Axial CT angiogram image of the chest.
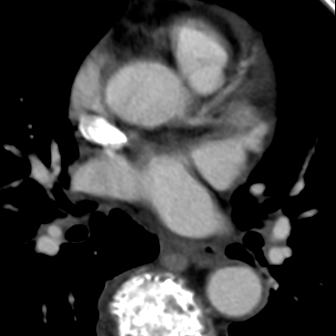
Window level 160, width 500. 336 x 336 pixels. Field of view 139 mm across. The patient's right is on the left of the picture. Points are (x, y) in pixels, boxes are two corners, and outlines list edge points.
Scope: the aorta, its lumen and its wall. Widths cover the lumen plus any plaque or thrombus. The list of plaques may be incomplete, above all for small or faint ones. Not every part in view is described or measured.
Aorta:
Proximal ascending aorta outline (136, 63) (161, 64) (181, 81) (185, 101) (179, 115) (158, 123) (130, 122) (120, 117) (107, 104) (105, 89) (108, 81) (125, 66): not aneurysmal, dissected or narrowed, short axis about 25 mm (oblique cut). Patent lumen: about 250 HU.
Descending thoracic aorta outline (228, 267) (247, 267) (257, 271) (267, 287) (267, 300) (254, 315) (245, 320) (229, 320) (219, 315) (209, 307) (204, 295) (204, 286) (211, 277): not aneurysmal, dissected or narrowed, 26 x 22 mm. Patent lumen: (234, 290), near 240 HU. Non-calcified plaque or thrombus: outline (262, 282) (267, 287) (267, 300) (254, 315) (245, 320) (229, 320) (217, 313) (221, 311) (236, 316) (249, 311) (260, 298), on the left posterior side.
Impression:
No aneurysm, dissection or stenosis here. Atherosclerosis, with non-calcified plaque or thrombus.